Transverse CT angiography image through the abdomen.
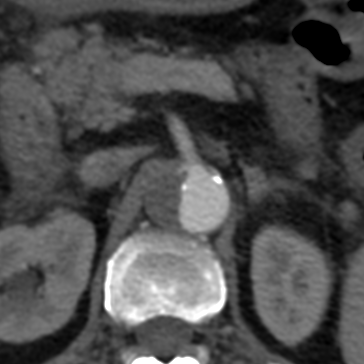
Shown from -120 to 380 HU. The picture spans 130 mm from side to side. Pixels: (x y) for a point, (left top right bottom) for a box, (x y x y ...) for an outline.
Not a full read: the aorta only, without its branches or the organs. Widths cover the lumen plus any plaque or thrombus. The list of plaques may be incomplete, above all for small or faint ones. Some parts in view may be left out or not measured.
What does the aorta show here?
Abdominal aorta outline (175 160 195 160 213 168 224 179 228 212 213 229 173 231 164 227 150 212 150 183 166 164): dissected segment, 30 x 26 mm. True lumen: outline (189 160 201 164 209 172 207 176 218 185 222 184 228 195 226 215 208 231 188 231 178 219 180 199 186 198 190 191 186 180 188 172 181 169), on the left side, near 220 HU. Non-calcified plaque or thrombus: (164 196), on the right side, near 40 HU. Calcified plaque: (217 179), along the left anterior wall.